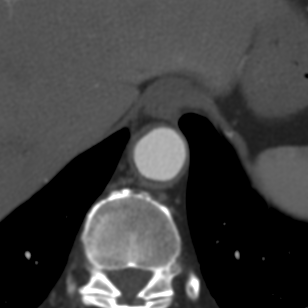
Axial CT angiography image of the chest.
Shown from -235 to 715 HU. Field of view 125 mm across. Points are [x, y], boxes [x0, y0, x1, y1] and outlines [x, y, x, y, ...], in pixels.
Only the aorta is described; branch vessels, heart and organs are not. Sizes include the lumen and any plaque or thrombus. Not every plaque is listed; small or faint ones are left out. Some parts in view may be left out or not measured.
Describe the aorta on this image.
Descending thoracic aorta: [133, 127, 185, 180]
- finding: not aneurysmal, dissected or narrowed
- size: measuring 22 by 21 mm
- patent lumen: near 420 HU